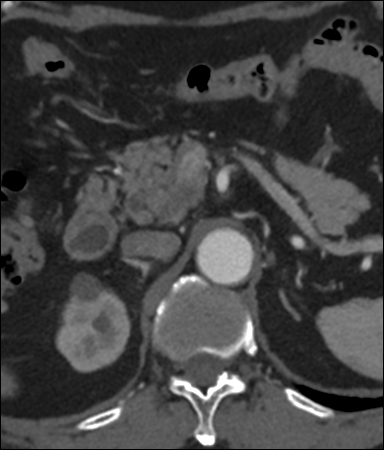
CT angiography of the aorta, axial slice.
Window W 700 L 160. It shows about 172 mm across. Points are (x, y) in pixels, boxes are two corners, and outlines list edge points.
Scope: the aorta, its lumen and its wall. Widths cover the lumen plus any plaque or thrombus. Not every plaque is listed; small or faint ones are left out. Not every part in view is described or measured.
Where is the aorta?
(200, 231)-(254, 282).
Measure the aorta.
24 x 23 mm.
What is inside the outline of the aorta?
Patent lumen: about 290 HU.
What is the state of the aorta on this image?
Not aneurysmal, dissected or narrowed.